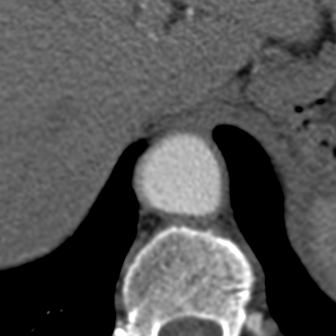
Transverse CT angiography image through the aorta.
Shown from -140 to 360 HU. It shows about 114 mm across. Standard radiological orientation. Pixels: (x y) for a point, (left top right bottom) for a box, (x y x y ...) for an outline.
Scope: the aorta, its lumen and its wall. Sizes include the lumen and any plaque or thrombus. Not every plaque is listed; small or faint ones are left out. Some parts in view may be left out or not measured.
Aorta:
Aorta outline (172 135 190 135 208 141 220 152 227 166 229 183 224 200 213 213 197 221 158 219 142 207 134 191 132 175 142 151 154 141): wider than usual, diameter about 31 mm. Patent lumen: outline (179 136 200 139 216 161 218 202 211 211 198 214 166 211 153 205 144 191 144 167 152 153 160 149 164 141), about 220 HU. Non-calcified plaque or thrombus: (141 195), along the right wall; (224 178), on the left side.
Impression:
Mild dilatation of the aorta. Non-calcified plaque or thrombus.